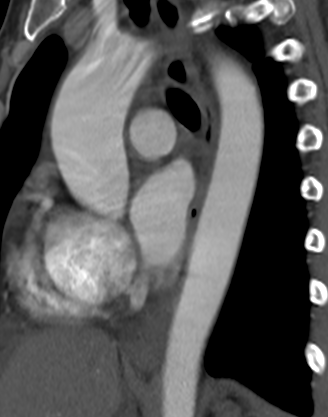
Oblique sagittal (candy-cane) CT angiogram reformat of the thoracic aorta.
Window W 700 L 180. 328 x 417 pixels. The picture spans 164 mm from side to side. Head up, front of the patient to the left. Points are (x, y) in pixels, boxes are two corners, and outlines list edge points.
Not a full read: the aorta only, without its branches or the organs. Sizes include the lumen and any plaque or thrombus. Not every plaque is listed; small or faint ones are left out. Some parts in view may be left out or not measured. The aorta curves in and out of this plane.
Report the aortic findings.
Aorta from the ascending part to the arch outline (110, 17) (114, 17) (116, 28) (121, 34) (126, 34) (139, 42) (146, 42) (152, 53) (149, 65) (133, 90) (126, 110) (122, 125) (122, 141) (53, 141) (53, 110) (64, 81) (95, 40) (96, 24) (101, 19): borderline calibre in the ascending part; not dissected or narrowed, up to about 35 mm wide on this picture.
Aorta from the descending thoracic part to the diaphragm outline (223, 63) (245, 75) (259, 107) (261, 140) (255, 178) (227, 281) (201, 343) (192, 414) (163, 416) (163, 377) (170, 333) (219, 148) (222, 104) (216, 86) (216, 70): unremarkable, up to about 22 mm wide on this picture.